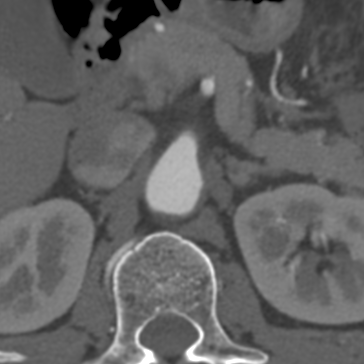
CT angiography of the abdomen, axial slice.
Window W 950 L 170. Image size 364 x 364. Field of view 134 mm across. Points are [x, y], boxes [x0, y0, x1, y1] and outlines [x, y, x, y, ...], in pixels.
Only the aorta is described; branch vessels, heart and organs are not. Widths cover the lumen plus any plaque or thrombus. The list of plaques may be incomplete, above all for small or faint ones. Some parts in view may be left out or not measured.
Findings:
Abdominal aorta [146, 158, 201, 213]: no aneurysm, dissection or stenosis, 23 x 20 mm.
Summary:
No aneurysm, dissection or stenosis here.